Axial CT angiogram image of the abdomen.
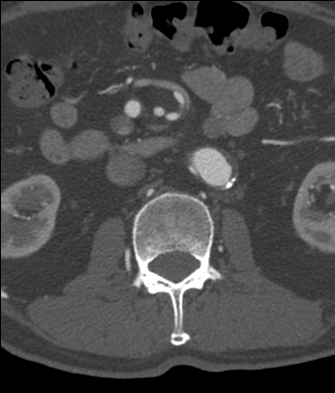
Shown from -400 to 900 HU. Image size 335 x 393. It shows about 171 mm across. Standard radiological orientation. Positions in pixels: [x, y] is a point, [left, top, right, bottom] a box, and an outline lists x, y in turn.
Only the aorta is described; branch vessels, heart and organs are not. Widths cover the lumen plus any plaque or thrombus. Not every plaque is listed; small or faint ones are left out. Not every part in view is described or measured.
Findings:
Abdominal aorta [190, 148, 236, 189]: no aneurysm, dissection or stenosis, about 19 mm wide, cut at a slant. Lumen: [218, 173], near 510 HU. Non-calcified plaque or thrombus: [230, 161], along the left wall. Calcified plaque: [229, 185], along the left posterior wall.
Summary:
No aneurysm, dissection or stenosis here. Atherosclerosis, with calcified plaque and non-calcified plaque or thrombus.